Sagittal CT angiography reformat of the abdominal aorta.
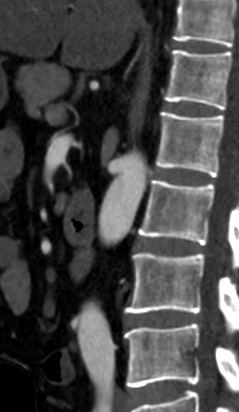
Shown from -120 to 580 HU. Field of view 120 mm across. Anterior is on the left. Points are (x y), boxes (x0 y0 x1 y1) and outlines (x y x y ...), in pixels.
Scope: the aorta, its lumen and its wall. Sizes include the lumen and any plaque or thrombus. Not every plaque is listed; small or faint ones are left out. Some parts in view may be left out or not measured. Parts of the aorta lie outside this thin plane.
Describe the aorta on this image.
Abdominal aorta: (100 154 145 242)
- finding: normal
- size: only partly in this plane
Abdominal aorta: (78 306 115 388)
- finding: normal
- size: greatest width here about 16 mm